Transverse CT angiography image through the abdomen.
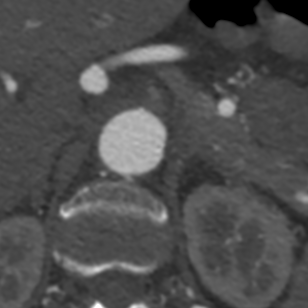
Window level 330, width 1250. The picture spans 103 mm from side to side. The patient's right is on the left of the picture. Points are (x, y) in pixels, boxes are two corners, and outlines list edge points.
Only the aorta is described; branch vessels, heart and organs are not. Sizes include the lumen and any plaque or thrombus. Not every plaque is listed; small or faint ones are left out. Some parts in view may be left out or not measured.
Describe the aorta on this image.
Abdominal aorta (99, 110)-(166, 173): no aneurysm, dissection or stenosis, 24 x 21 mm.